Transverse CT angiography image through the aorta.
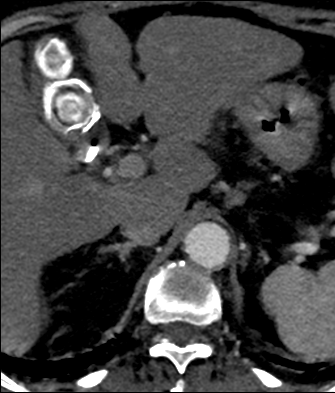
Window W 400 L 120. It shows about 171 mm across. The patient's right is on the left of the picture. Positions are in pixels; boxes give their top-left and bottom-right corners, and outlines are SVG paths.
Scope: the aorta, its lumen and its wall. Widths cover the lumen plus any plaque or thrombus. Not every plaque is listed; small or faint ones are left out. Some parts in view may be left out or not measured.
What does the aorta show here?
Aorta: x1=186 y1=223 x2=232 y2=268
- finding: not aneurysmal, dissected or narrowed
- size: 25 x 23 mm